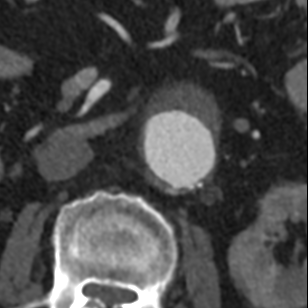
Transverse CT angiogram image through the abdomen.
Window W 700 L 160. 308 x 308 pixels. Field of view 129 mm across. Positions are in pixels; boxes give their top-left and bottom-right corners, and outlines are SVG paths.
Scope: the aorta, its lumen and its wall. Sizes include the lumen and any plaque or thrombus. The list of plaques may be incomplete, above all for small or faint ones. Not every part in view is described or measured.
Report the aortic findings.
Abdominal aorta x1=145 y1=82 x2=217 y2=190: aneurysmal, measuring 46 by 30 mm. Contrast-filled lumen: (x=179, y=148), on the posterior side. Non-calcified wall material: (x=187, y=98), along the anterior wall, near 40 HU.